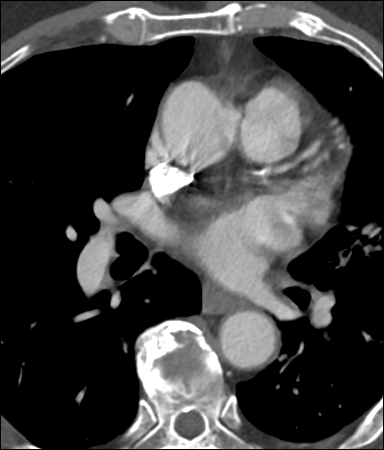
CT angiography of the chest, axial slice.
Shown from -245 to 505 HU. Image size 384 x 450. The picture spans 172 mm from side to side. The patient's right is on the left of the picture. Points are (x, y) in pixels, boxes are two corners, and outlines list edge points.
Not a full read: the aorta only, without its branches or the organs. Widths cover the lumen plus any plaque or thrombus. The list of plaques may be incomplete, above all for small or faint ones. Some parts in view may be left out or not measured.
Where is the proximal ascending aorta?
(164, 86)-(230, 165).
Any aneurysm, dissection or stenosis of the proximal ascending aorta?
Single lumen, without dissection or stenosis; this cut does not show the true width.
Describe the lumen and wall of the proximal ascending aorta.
Patent lumen: near 280 HU.
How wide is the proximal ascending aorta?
About 28 mm wide, cut at a slant.
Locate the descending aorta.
(222, 312)-(282, 369).
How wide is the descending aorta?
Diameter about 26 mm.
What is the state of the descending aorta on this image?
Not aneurysmal, dissected or narrowed.
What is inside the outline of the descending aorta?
Patent lumen: near 280 HU. Non-calcified wall material: outline (269, 320) (281, 330) (282, 347) (275, 357) (264, 363) (261, 368) (249, 369) (250, 365) (263, 363) (273, 350) (275, 337), along the left wall, near 60 HU.